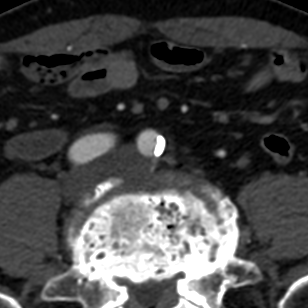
CT angiogram of the lower abdomen, axial slice.
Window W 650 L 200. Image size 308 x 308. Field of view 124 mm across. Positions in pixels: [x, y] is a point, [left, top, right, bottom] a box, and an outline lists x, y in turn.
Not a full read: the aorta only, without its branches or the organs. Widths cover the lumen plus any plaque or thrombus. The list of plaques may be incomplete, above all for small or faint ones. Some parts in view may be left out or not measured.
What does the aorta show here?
Left iliac artery [152, 144]: no dissection or stenosis seen.